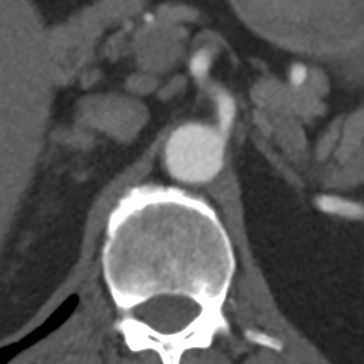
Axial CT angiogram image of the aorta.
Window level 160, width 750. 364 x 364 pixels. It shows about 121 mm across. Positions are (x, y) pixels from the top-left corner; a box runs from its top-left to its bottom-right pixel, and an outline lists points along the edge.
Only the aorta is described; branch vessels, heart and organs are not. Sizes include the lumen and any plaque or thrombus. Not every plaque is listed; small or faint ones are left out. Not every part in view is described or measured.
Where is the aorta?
(168, 126)-(222, 180).
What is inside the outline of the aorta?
Contrast-filled lumen: near 340 HU.
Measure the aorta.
19 x 18 mm.
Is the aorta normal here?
Not aneurysmal, dissected or narrowed.